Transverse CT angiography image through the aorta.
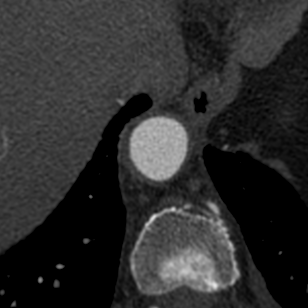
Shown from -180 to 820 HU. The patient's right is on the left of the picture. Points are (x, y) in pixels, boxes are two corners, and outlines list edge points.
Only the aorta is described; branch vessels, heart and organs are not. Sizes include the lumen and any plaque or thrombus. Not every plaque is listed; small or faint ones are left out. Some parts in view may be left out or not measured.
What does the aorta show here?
Aorta outline (148, 112) (170, 114) (187, 131) (187, 161) (171, 177) (141, 177) (124, 160) (124, 132) (137, 117): non-enhancing wall thickening beside the lumen. Lumen: outline (158, 117) (171, 119) (183, 127) (185, 154) (171, 175) (154, 179) (135, 164) (131, 156) (131, 137) (143, 121), 75% of the cross-section. Wall thickening: outline (148, 112) (155, 112) (157, 116) (143, 120) (130, 137) (130, 157) (141, 172) (137, 175) (124, 160) (122, 138) (127, 127), along the right wall.